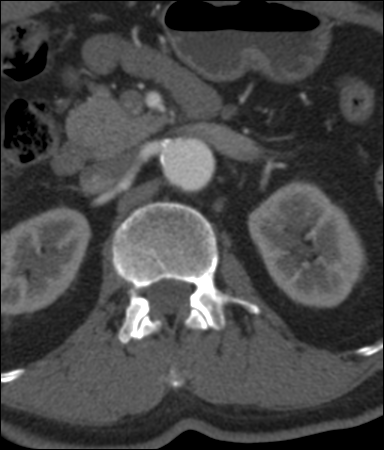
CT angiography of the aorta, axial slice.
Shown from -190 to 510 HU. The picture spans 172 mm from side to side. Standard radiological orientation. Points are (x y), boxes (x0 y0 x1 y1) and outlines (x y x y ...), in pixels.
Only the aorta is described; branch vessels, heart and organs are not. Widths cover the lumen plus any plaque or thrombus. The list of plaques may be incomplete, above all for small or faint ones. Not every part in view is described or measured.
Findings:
Aorta (159 138 212 189): single lumen, without aneurysm or stenosis, diameter about 24 mm. Wall calcification: (162 159), along the right wall; (166 141), along the right anterior wall.
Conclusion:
No aneurysm, dissection or stenosis here. Calcified plaque.